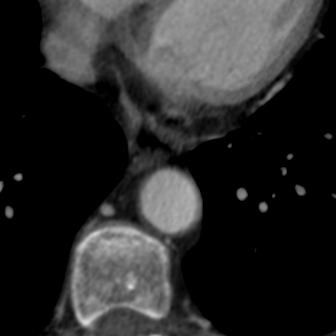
Transverse CT angiography image through the chest.
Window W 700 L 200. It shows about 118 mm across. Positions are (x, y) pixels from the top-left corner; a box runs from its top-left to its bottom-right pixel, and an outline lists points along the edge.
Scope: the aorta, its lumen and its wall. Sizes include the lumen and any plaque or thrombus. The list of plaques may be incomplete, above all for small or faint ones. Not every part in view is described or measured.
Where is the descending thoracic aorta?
Outline (162, 171) (175, 172) (194, 187) (195, 217) (178, 231) (163, 231) (143, 211) (143, 192) (149, 180).
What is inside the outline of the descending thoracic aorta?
Contrast-filled lumen: near 280 HU.
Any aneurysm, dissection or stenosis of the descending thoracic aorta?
Single lumen, without aneurysm or stenosis.
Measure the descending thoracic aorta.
Measuring 22 by 19 mm.